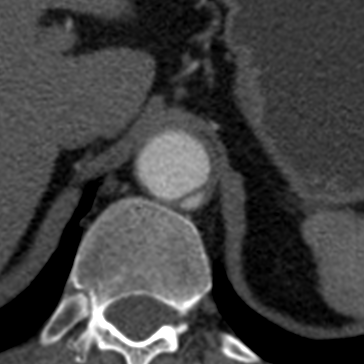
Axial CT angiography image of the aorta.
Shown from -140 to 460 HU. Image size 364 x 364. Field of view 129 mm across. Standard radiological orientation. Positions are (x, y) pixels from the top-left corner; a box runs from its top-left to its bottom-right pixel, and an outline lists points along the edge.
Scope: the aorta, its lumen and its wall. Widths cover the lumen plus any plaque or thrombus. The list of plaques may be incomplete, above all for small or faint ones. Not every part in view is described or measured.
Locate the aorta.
Outline (165, 132) (183, 132) (202, 143) (215, 160) (215, 183) (194, 206) (178, 206) (163, 200) (139, 176) (140, 153) (154, 137).
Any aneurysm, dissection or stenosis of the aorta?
Dissection.
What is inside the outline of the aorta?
True lumen: about 240 HU. False lumen: (192, 202), on the left posterior side, near 200 HU. Non-calcified plaque or thrombus: (179, 201), on the posterior side; outline (210, 157) (217, 168) (215, 183) (205, 197) (200, 193) (190, 197) (188, 193) (207, 179), along the left posterior wall.
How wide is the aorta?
Measuring 29 by 25 mm.